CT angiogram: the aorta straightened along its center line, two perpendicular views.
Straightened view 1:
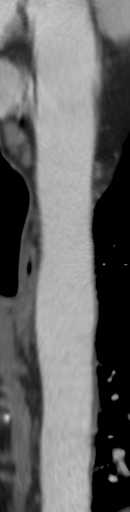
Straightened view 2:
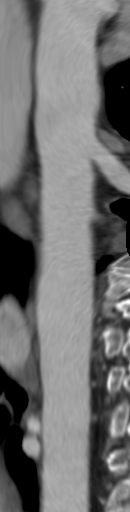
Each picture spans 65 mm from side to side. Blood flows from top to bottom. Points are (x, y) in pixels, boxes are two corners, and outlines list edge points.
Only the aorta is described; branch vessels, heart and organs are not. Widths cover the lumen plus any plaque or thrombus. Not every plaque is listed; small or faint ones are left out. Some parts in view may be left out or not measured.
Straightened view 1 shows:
[{"segment": "aorta from the ascending part to the descending thoracic part", "location": "outline (29, 0) (82, 0) (93, 40) (87, 237) (89, 340) (96, 361) (89, 366) (97, 373) (89, 382) (96, 398) (89, 400) (86, 511) (44, 509) (45, 388) (37, 302) (45, 236) (36, 129) (39, 60)", "finding": "not aneurysmal, dissected or narrowed", "size": "up to about 29 mm wide on this picture", "non-calcified plaque or thrombus": "(92, 360); (93, 373); (93, 388)"}]
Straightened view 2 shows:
[{"segment": "aorta from the ascending part to the descending thoracic part", "location": "outline (45, 0) (83, 0) (97, 18) (92, 42) (97, 94) (92, 126) (99, 149) (88, 163) (90, 216) (86, 221) (91, 261) (88, 350) (94, 354) (87, 360) (86, 374) (86, 511) (44, 511) (45, 387) (37, 312) (46, 238) (37, 65)", "finding": "single lumen, without aneurysm or stenosis", "size": "up to about 29 mm wide on this picture", "non-calcified plaque or thrombus": "(91, 354)"}]
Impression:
No aneurysm, dissection or stenosis here. Atherosclerosis, with non-calcified plaque or thrombus.